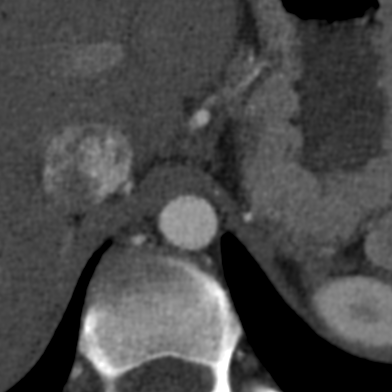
Axial CT image of the aorta.
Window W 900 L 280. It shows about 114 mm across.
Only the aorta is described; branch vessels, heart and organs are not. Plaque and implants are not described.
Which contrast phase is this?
This is an arterial-phase CT angiogram. The aortic blood measures about 360 HU.
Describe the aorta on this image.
Normal aorta.